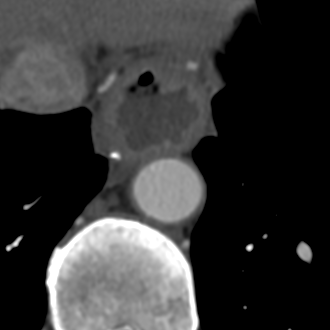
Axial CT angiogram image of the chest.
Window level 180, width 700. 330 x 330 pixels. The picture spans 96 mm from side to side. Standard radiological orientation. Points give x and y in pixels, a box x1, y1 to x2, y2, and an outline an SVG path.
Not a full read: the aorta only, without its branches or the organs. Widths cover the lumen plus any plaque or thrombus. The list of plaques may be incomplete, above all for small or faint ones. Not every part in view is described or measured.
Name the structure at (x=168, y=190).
Lumen of the descending aorta.
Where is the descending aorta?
x1=134 y1=160 x2=200 y2=221.
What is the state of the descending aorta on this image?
No aneurysm, dissection or stenosis.
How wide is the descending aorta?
Measuring 19 by 18 mm.
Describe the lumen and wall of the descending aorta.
Lumen: about 260 HU.